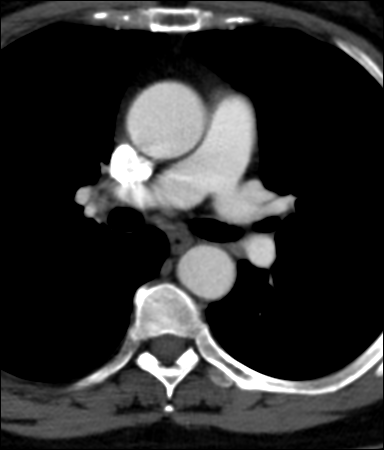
CT angiography of the chest, axial slice.
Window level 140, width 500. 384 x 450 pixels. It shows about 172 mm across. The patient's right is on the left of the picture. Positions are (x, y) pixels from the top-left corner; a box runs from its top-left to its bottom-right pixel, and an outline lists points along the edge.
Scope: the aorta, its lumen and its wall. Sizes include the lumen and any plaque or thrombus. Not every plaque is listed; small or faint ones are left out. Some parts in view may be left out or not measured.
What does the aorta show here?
Ascending aorta: (128, 84)-(203, 156)
- finding: single lumen, without aneurysm or stenosis
- size: diameter about 34 mm
Descending thoracic aorta: (179, 246)-(233, 297)
- finding: single lumen, without aneurysm or stenosis
- size: diameter about 24 mm